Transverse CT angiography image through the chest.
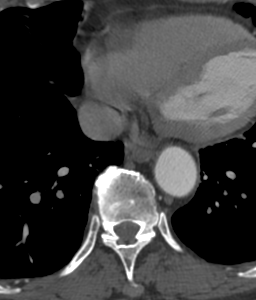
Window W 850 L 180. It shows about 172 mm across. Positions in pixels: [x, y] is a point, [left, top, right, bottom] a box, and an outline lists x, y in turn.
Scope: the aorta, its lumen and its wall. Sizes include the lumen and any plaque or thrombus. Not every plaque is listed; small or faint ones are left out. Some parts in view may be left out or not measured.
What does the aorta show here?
Descending aorta: outline [171, 146, 179, 147, 186, 151, 194, 161, 196, 168, 195, 183, 193, 187, 182, 196, 176, 196, 166, 192, 158, 184, 155, 178, 156, 162, 161, 153, 167, 147]
- finding: mildly dilated
- size: 34 x 28 mm